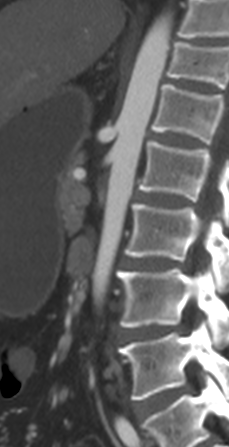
CT angiography of the abdomen, sagittal view.
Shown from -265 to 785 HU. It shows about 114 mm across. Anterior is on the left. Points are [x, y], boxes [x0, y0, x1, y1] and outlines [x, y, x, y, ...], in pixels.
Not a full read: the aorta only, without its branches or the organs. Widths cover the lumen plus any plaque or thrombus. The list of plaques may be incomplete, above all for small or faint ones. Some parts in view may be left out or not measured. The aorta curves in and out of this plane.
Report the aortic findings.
Aorta from the diaphragm to the abdominal part outline [160, 26, 166, 26, 162, 68, 142, 128, 130, 189, 107, 273, 97, 275, 114, 171, 114, 162, 109, 158, 119, 139, 115, 128, 125, 108, 141, 51, 150, 34]: unremarkable, greatest width here about 12 mm.